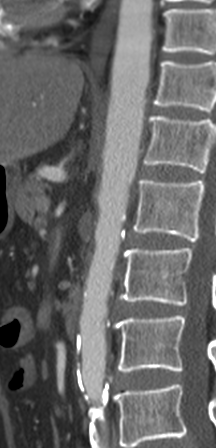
CT angiography of the abdomen, sagittal view.
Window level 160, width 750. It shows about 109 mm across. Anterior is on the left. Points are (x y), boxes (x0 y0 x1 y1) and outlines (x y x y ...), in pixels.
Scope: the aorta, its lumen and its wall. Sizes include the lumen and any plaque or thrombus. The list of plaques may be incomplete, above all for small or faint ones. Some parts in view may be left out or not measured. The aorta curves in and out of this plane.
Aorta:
Aorta from the descending thoracic part to the abdominal part outline (123 0 150 0 153 31 125 237 105 300 102 382 108 400 90 400 80 384 83 354 76 340 96 249 100 165): no aneurysm, dissection or stenosis, greatest width here about 18 mm. Calcified plaque: (78 344); (80 383); (87 397); (105 396); (108 324); (123 233).
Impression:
No aneurysm, dissection or stenosis here. Atherosclerosis, with aortic wall calcification.